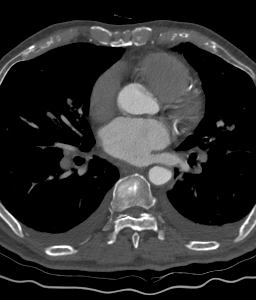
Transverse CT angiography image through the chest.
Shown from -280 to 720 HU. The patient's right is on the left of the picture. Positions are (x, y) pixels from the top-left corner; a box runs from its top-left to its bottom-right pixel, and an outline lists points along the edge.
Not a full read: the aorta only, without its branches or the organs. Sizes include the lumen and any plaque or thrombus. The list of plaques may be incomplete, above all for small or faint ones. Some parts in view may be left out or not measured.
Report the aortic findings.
Descending aorta outline (154, 166) (161, 166) (170, 169) (172, 173) (170, 179) (159, 185) (153, 183) (149, 179) (148, 172): not aneurysmal, dissected or narrowed. Lumen: near 460 HU.